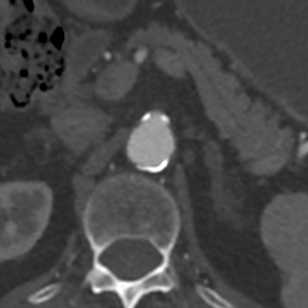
Axial CT angiogram image of the aorta.
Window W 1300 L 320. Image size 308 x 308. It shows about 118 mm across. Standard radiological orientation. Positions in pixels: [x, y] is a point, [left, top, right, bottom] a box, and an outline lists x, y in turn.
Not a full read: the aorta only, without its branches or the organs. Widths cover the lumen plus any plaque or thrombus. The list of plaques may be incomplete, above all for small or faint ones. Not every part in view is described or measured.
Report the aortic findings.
Aorta: [128, 112, 174, 172]
- finding: single lumen, without aneurysm or stenosis
- size: short axis about 17 mm (oblique cut)
- lumen: outline [146, 118, 151, 121, 168, 119, 167, 126, 174, 138, 171, 155, 163, 156, 156, 165, 136, 164, 128, 156, 131, 132], near 470 HU
- wall calcification: [147, 116], on the anterior side; [163, 164], along the posterior wall